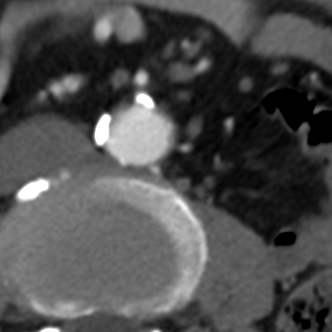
CT angiogram of the abdomen, axial slice.
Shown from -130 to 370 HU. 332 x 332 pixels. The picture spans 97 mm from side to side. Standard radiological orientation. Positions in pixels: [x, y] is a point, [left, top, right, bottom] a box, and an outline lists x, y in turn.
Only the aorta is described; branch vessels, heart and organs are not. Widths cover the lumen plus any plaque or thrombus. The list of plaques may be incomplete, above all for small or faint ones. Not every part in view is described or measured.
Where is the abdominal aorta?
Outline [134, 99, 145, 99, 164, 118, 167, 145, 155, 160, 118, 165, 96, 139, 96, 127, 104, 117].
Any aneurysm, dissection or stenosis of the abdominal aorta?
No aneurysm, dissection or stenosis.
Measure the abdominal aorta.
21 x 18 mm.
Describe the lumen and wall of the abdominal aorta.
Lumen: about 250 HU. Wall calcification: [102, 129], along the right wall; [147, 101], along the anterior wall.